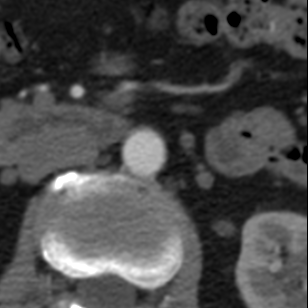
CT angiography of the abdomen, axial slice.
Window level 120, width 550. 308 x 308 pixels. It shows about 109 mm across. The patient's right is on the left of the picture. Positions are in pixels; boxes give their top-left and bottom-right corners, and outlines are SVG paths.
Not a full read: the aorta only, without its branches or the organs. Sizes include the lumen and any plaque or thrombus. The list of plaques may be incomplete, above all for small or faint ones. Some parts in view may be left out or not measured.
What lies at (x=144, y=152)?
Patent lumen of the abdominal aorta.
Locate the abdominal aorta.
x1=124 y1=134 x2=161 y2=172.
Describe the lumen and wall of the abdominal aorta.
Patent lumen: about 230 HU.
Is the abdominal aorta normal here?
Normal.
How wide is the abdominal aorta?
About 14 mm across.